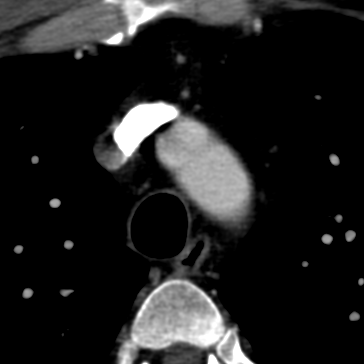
Axial CT image of the upper chest.
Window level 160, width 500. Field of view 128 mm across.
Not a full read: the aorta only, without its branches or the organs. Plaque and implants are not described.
The image passes through the aortic arch.
Summary:
Arterial phase. Attenuation in the aorta is near 250 HU. Normal aorta.